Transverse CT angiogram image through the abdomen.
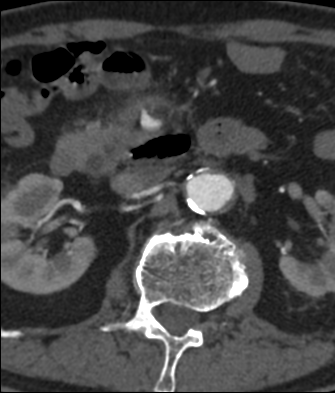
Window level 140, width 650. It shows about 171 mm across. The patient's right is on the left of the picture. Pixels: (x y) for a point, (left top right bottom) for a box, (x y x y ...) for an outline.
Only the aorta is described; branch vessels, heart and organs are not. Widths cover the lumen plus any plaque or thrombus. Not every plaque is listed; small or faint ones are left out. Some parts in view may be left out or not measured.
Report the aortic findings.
Abdominal aorta: (186 168 235 213)
- finding: no aneurysm, dissection or stenosis
- size: about 25 mm across
- contrast-filled lumen: outline (208 173 225 176 232 186 230 196 214 210 207 210 197 198 187 192 187 184 191 178), about 320 HU
- non-calcified wall material: (214 171), on the left anterior side; (226 204), on the left posterior side
- wall calcification: (190 176), on the right anterior side; (191 204), along the right posterior wall